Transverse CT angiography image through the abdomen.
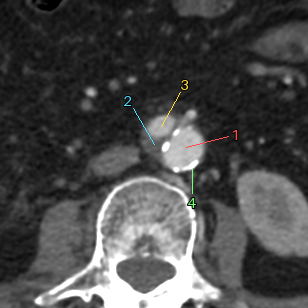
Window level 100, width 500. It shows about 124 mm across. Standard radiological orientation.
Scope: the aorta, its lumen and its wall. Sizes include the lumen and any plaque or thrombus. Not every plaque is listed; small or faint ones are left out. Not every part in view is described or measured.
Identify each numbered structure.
1. True lumen of the abdominal aorta.
2. Non-calcified wall material in the abdominal aorta.
3. False lumen of the abdominal aorta.
4. Wall calcification in the abdominal aorta.
Dissection of the abdominal aorta. Calcified plaque.